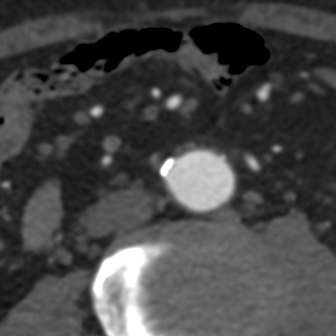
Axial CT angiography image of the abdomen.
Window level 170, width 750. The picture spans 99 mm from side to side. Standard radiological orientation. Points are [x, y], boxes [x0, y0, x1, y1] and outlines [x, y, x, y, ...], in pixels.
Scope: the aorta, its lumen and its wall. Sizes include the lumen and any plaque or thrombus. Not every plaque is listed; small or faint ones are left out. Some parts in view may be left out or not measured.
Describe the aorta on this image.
Abdominal aorta [160, 150, 232, 210]: no aneurysm, dissection or stenosis, measuring 21 by 18 mm. Calcified plaque: [167, 165], along the right wall.